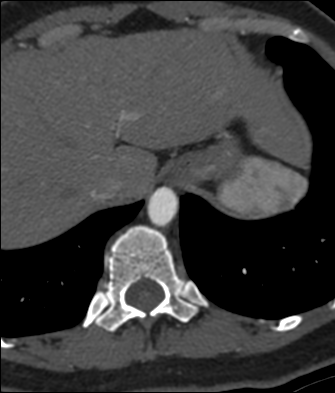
Transverse CT angiography image through the aorta.
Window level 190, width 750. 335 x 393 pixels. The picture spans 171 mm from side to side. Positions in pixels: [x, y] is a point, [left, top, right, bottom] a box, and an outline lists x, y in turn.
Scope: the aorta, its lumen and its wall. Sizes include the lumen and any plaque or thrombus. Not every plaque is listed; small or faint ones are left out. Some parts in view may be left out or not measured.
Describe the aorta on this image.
Aorta [149, 189, 175, 223]: unremarkable, about 13 mm wide, cut at a slant.